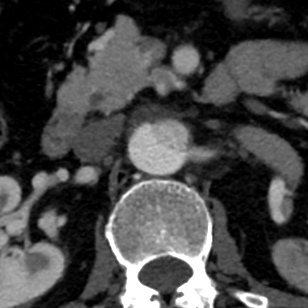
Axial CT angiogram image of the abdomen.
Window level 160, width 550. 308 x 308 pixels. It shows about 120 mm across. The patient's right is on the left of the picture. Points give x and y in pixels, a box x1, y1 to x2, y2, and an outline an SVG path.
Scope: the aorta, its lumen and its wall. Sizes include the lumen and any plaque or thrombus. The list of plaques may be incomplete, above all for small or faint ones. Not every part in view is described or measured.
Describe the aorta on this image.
Abdominal aorta x1=129 y1=122 x2=189 y2=175: dissected, with a true and a false lumen, measuring 24 by 21 mm. True lumen: outline M162 122L180 124L187 131L185 145H165L150 133L149 124L158 126Z, along the left anterior wall. False lumen: outline M142 125L165 146H185L188 156L173 173L152 175L138 168L129 157V141Z, along the right posterior wall, about 270 HU.